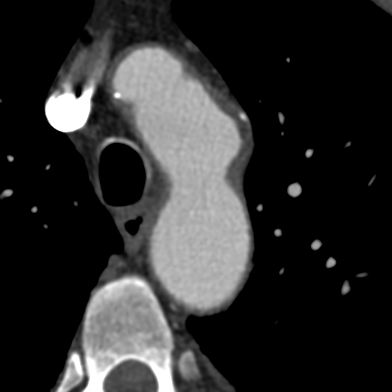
Axial CT angiogram image of the upper chest.
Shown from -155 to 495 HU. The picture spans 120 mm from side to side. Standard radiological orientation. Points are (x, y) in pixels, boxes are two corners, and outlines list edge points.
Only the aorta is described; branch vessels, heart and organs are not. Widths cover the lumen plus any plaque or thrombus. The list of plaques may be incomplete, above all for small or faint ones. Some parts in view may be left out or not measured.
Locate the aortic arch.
Outline (144, 48) (160, 48) (172, 56) (182, 75) (196, 80) (234, 122) (239, 136) (224, 180) (243, 210) (248, 256) (237, 285) (219, 305) (188, 305) (154, 271) (152, 234) (172, 182) (143, 138) (135, 105) (113, 92) (117, 68).
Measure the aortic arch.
Seen along its length, about 29 mm in width.
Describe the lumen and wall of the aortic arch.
Lumen: near 290 HU. Calcified plaque: (117, 94).
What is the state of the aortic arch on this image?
Wall partly thickened by non-enhancing material.